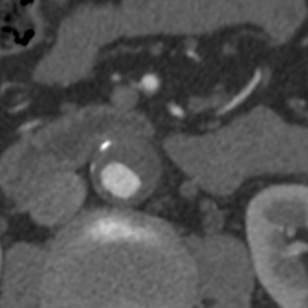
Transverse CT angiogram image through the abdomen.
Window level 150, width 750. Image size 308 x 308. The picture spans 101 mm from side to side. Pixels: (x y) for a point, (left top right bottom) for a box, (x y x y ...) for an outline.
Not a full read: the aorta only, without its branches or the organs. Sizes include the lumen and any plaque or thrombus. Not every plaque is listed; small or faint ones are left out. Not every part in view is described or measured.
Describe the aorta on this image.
Abdominal aorta: (93 138 158 203)
- finding: luminal narrowing
- size: diameter about 22 mm
- contrast-filled lumen: (120 180), on the right posterior side, 25% of the cross-section
- non-calcified wall material: (137 156), nearly circumferential
- wall calcification: (104 145), along the right anterior wall